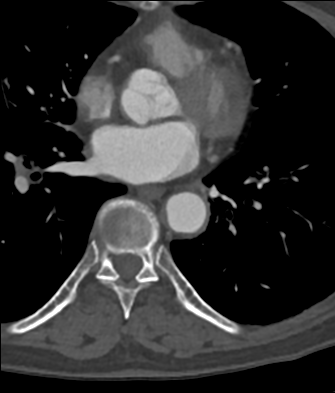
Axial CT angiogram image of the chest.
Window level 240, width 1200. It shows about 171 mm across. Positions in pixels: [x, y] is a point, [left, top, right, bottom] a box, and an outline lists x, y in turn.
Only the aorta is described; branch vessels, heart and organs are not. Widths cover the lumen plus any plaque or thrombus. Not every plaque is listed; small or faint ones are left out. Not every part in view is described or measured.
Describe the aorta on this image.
Descending aorta [164, 194, 205, 231]: not aneurysmal, dissected or narrowed, about 21 mm across.